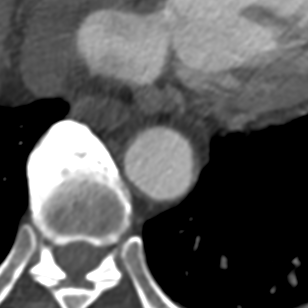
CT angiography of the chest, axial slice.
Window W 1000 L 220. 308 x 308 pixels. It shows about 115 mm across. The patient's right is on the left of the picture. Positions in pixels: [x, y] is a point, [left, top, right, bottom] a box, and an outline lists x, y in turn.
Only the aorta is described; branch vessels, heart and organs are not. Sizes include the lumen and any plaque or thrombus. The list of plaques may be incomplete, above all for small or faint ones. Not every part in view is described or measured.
Findings:
Descending thoracic aorta [125, 128, 192, 199]: not aneurysmal, dissected or narrowed, measuring 27 by 25 mm. Patent lumen: near 370 HU.
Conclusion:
No aneurysm, dissection or stenosis here.